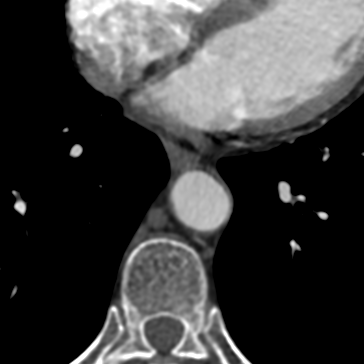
CT angiogram of the chest, axial slice.
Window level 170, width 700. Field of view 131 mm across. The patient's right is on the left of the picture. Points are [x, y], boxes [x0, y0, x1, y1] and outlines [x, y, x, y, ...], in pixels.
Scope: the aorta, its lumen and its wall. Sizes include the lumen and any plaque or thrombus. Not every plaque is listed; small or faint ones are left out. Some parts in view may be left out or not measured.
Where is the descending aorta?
Outline [187, 172, 204, 173, 225, 192, 229, 209, 217, 227, 192, 227, 178, 215, 172, 191].
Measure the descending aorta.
Measuring 22 by 18 mm.
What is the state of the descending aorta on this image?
No aneurysm, dissection or stenosis.
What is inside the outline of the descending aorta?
Contrast-filled lumen: about 320 HU.